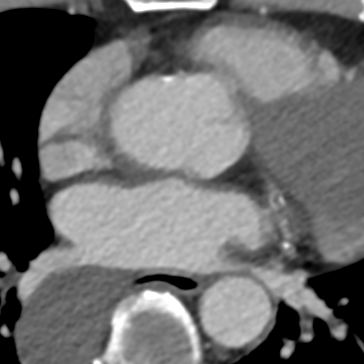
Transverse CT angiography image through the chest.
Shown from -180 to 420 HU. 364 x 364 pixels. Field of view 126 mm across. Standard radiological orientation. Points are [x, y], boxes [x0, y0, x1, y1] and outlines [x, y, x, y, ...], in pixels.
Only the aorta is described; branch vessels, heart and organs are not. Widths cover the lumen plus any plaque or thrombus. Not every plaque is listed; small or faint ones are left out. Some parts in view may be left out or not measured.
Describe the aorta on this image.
Ascending aorta: [113, 74, 246, 176]
- finding: not aneurysmal, dissected or narrowed
- size: about 34 mm wide, cut at a slant
Descending thoracic aorta: [202, 278, 269, 345]
- finding: no aneurysm, dissection or stenosis
- size: about 23 mm across
- contrast-filled lumen: about 240 HU